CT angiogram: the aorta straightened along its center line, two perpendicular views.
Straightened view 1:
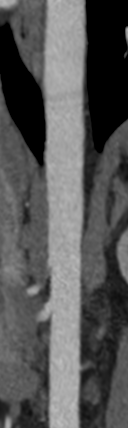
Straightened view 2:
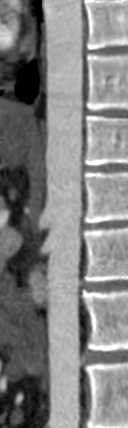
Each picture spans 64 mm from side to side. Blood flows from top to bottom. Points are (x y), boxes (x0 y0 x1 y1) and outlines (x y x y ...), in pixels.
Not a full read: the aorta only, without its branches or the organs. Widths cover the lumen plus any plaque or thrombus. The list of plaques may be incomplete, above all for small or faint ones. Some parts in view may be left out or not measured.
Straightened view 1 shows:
Aorta from the descending thoracic part to the abdominal part outline (47 0 83 0 84 45 81 79 83 130 80 179 82 212 79 232 79 329 77 337 80 367 77 387 78 427 50 427 49 417 52 318 47 305 51 298 52 276 48 265 49 201 46 176 48 123 44 84): normal, up to about 19 mm wide on this picture.
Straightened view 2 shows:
Aorta from the descending thoracic part to the abdominal part outline (44 0 81 0 81 215 77 262 77 352 81 360 77 377 77 427 48 425 51 382 46 288 50 253 43 249 43 245 50 229 40 224 48 200 48 64): unremarkable, up to about 18 mm wide on this picture.
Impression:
Normal aorta here.